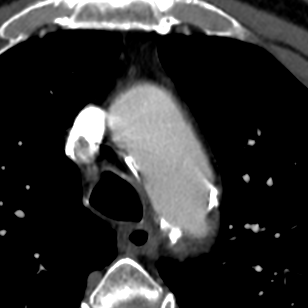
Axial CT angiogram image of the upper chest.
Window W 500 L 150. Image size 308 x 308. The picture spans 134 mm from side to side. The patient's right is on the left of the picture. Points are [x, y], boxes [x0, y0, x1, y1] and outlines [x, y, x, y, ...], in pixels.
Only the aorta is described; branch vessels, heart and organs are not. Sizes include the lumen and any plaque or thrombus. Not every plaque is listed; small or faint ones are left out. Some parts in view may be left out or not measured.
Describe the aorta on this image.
Aortic arch outline [137, 86, 154, 86, 170, 97, 198, 144, 210, 177, 218, 184, 218, 203, 204, 215, 204, 229, 200, 233, 183, 230, 174, 236, 167, 236, 163, 232, 159, 224, 159, 213, 146, 189, 146, 175, 128, 154, 128, 149, 112, 137, 108, 111, 120, 95]: no aneurysm, dissection or stenosis, cut lengthwise, about 29 mm wide. Lumen: near 240 HU. Calcified plaque: [172, 236]; [213, 196].